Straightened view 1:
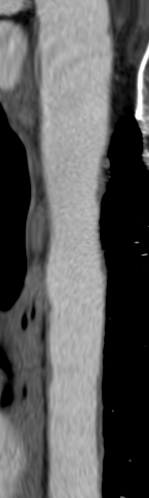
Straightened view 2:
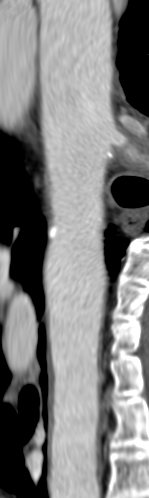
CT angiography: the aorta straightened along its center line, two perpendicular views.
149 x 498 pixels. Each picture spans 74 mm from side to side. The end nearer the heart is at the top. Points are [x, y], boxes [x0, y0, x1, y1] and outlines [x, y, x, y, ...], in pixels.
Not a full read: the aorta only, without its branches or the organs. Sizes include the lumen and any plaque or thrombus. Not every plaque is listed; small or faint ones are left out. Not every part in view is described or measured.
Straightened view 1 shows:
Aorta from the ascending part to the descending thoracic part [36, 0, 111, 497]: no aneurysm, dissection or stenosis, greatest width here about 34 mm. Non-calcified plaque or thrombus: [47, 307]; [99, 441]; [102, 185].
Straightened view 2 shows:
Aorta from the ascending part to the descending thoracic part [38, 0, 127, 497]: borderline calibre in the ascending part; not dissected or narrowed, up to about 36 mm wide on this picture. Non-calcified plaque or thrombus: [45, 195]; [50, 400]. Calcified plaque: [53, 232].
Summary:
Borderline calibre of the ascending aorta. Atherosclerosis, with calcified plaque and non-calcified plaque or thrombus.